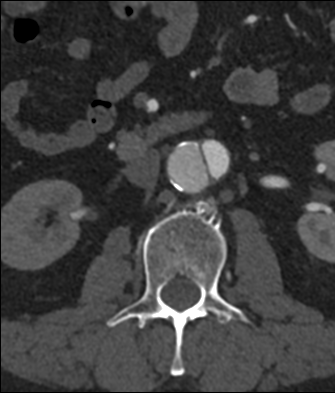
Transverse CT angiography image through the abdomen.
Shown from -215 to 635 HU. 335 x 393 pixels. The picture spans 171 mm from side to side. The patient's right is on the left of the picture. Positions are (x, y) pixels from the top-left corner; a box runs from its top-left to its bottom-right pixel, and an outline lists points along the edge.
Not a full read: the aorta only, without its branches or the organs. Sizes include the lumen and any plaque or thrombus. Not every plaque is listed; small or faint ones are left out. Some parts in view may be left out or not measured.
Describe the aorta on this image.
Abdominal aorta (168, 140)-(228, 192): dissection, with two lumens, 33 x 26 mm. True lumen: outline (205, 140) (215, 140) (227, 151) (227, 169) (219, 177) (212, 177) (206, 168) (207, 161) (203, 151), along the left wall, near 370 HU. False lumen: outline (185, 147) (198, 148) (202, 157) (203, 169) (207, 174) (207, 184) (198, 192) (187, 192) (168, 173) (169, 156) (177, 149), on the right posterior side, near 250 HU. Wall calcification: (177, 186), along the right posterior wall; (182, 144), along the right anterior wall.